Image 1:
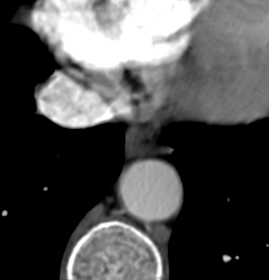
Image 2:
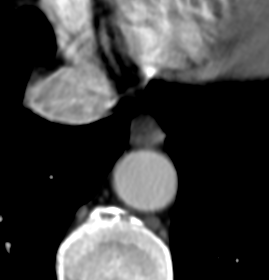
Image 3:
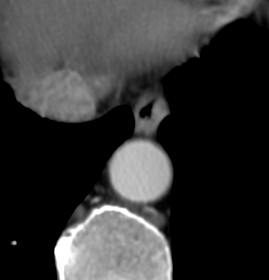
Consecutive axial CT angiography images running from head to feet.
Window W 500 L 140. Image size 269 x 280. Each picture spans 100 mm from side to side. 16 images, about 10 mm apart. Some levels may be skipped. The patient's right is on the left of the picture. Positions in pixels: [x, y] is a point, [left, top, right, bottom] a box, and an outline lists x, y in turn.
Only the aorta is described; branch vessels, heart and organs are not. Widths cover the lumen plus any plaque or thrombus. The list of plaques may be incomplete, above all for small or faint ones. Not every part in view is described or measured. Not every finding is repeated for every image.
Image 3. Aorta [112, 143, 168, 199]: no aneurysm, dissection or stenosis, diameter about 22 mm.
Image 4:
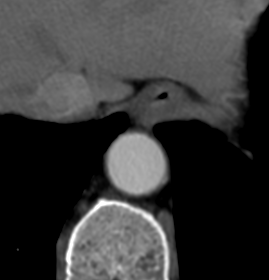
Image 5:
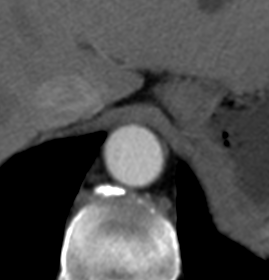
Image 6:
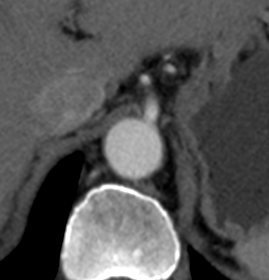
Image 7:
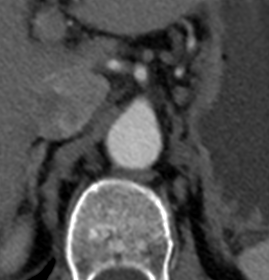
Image 6. Aorta [108, 121, 159, 176]: not aneurysmal, dissected or narrowed, about 20 mm across.
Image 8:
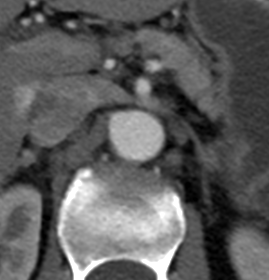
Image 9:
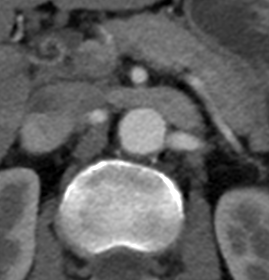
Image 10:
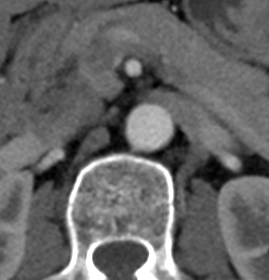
Image 10. Abdominal aorta [128, 105, 170, 147]: single lumen, without aneurysm or stenosis, diameter about 16 mm.
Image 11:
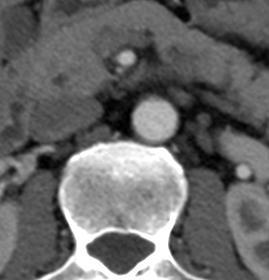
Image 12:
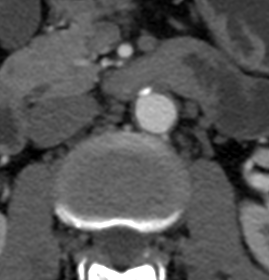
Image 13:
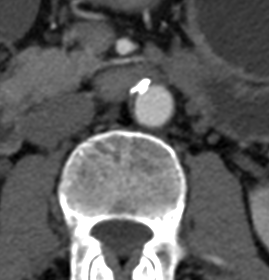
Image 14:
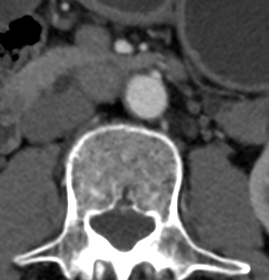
Image 12. Abdominal aorta [137, 92, 174, 131]: no aneurysm, dissection or stenosis, diameter about 15 mm.
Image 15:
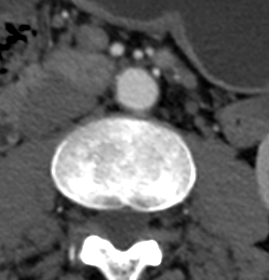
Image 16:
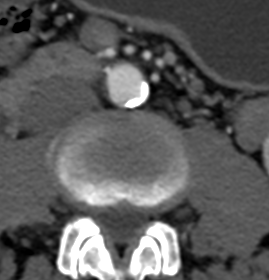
Image 15. Abdominal aorta [117, 71, 156, 107]: no aneurysm, dissection or stenosis, measuring 16 by 14 mm.
Summary:
No aneurysm, dissection or stenosis on these images. Atherosclerosis, with aortic wall calcification.